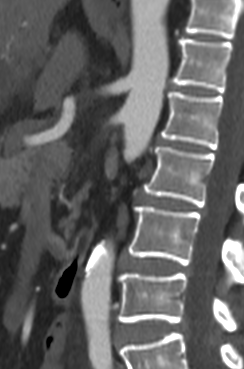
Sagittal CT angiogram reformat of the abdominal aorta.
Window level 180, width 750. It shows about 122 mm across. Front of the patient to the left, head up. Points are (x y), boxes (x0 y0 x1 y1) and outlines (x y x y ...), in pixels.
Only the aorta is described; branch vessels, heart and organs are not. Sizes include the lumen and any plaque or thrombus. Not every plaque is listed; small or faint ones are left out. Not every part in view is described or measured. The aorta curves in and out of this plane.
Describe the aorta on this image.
Aorta from the descending thoracic part to the abdominal part outline (132 0 167 0 162 14 167 66 161 103 149 139 137 156 126 154 125 127 118 120 118 113 130 93 123 88 122 82 130 73 134 61): not aneurysmal, dissected or narrowed, greatest width here about 18 mm.
Abdominal aorta outline (101 243 107 243 112 251 107 317 110 351 90 351 89 330 81 293 86 265 94 250): no aneurysm, dissection or stenosis, greatest width here about 14 mm. Wall calcification: (91 261).